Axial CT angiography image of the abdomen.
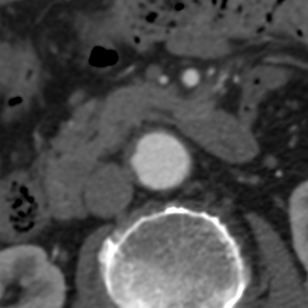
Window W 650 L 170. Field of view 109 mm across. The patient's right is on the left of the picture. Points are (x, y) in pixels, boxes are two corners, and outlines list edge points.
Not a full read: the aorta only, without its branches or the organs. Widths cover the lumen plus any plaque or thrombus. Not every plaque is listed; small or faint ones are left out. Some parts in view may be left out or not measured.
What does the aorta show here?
Abdominal aorta outline (149, 133) (171, 135) (187, 153) (187, 172) (177, 184) (152, 188) (131, 170) (131, 147): no aneurysm, dissection or stenosis, about 20 mm across. Patent lumen: near 300 HU.